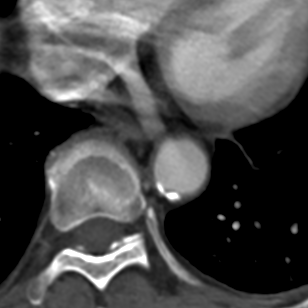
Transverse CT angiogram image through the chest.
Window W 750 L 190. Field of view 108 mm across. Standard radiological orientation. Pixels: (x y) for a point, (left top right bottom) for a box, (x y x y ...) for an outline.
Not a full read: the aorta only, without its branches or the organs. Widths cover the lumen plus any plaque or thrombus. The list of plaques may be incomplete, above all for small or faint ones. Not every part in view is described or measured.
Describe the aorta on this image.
Descending thoracic aorta (150 138 208 200): not aneurysmal, dissected or narrowed, diameter about 21 mm. Patent lumen: outline (169 142 190 145 203 158 203 180 187 194 165 191 158 181 158 157 162 147). Non-calcified plaque or thrombus: (153 161), on the right side, about 80 HU. Wall calcification: (173 195), on the posterior side.